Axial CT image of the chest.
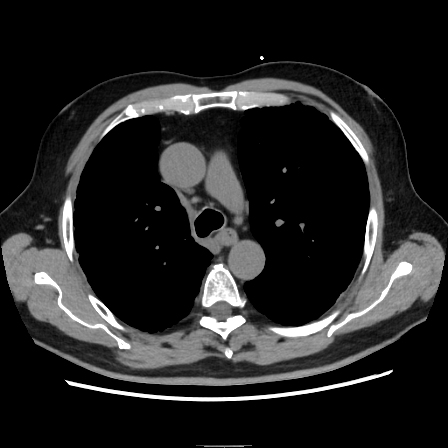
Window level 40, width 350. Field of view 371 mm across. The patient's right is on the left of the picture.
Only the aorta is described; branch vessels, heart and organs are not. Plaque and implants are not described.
Aortic parts shown: ascending aorta and descending aorta.
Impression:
This is an unenhanced scan. The aortic blood measures about 50 HU. No significant aortic disease.